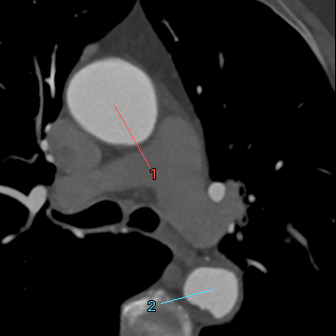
CT angiogram of the chest, axial slice.
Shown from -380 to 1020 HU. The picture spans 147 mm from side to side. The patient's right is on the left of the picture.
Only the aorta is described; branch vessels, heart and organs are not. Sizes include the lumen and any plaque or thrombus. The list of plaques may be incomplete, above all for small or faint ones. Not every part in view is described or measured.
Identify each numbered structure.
1. Patent lumen of the ascending aorta.
2. Patent lumen of the descending aorta.
Mild dilatation of the ascending aorta. Atherosclerosis, with non-calcified plaque or thrombus.